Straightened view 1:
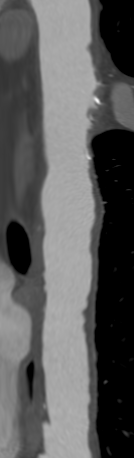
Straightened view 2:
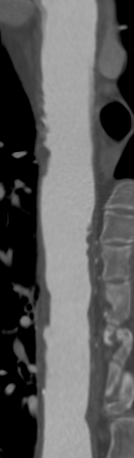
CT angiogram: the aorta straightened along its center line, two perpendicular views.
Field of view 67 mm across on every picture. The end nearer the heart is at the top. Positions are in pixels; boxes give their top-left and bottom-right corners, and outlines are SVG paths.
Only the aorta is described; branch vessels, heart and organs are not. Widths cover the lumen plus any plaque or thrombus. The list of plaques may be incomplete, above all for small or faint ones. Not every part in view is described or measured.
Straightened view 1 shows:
Aorta from the ascending part to the descending thoracic part outline M28 0L95 2L101 112L88 153L94 150L91 169L103 206L92 228L96 276L90 302L97 457H36L44 302L36 281L47 165L33 55L38 24Z: single lumen, without aneurysm or stenosis, greatest width here about 32 mm. Non-calcified wall material: outline M88 303L91 304L92 315L91 358L88 356L89 348L84 327L86 320L84 310Z; outline M94 31L98 36L99 45L97 47L101 56L98 67L93 63V56L89 48Z; outline M92 177L96 181V191L103 206L100 209V222L96 228L93 227L96 221V200L93 194Z.
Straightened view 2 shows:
Aorta from the ascending part to the descending thoracic part outline M35 0H96L103 28L91 133L99 217L92 221L97 231L90 308L95 457H37L43 165L36 151L41 118L35 116Z: no aneurysm, dissection or stenosis, up to about 32 mm wide on this picture. Non-calcified wall material: (x=45, y=312); (x=92, y=252).
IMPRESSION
No aneurysm, dissection or stenosis here. Non-calcified plaque or thrombus.